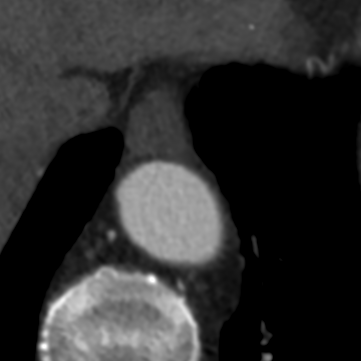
CT angiography of the aorta, axial slice.
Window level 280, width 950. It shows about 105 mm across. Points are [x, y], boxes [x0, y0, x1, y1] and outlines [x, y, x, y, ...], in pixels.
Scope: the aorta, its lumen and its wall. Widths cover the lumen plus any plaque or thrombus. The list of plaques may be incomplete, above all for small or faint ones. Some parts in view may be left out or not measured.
Aorta:
Aorta outline [149, 162, 172, 162, 207, 186, 218, 213, 218, 244, 209, 258, 199, 263, 158, 258, 130, 237, 123, 225, 118, 188, 135, 169]: not aneurysmal, dissected or narrowed, about 26 mm wide, cut at a slant.
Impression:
No aneurysm, dissection or stenosis here.